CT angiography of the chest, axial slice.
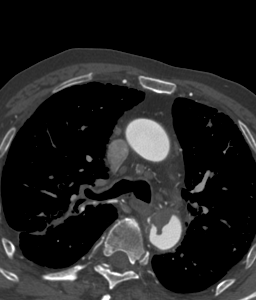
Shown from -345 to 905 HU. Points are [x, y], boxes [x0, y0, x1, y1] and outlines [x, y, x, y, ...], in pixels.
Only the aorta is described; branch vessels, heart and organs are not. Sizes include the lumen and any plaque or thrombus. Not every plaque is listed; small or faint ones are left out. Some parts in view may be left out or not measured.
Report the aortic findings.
Ascending aorta outline [137, 119, 151, 120, 158, 124, 164, 131, 168, 139, 168, 151, 162, 159, 147, 159, 139, 154, 130, 145, 126, 137, 126, 129, 132, 121]: not aneurysmal, dissected or narrowed. Patent lumen: near 620 HU.
Descending thoracic aorta outline [161, 210, 173, 211, 180, 223, 181, 230, 177, 241, 172, 246, 165, 249, 161, 249, 153, 244, 146, 236, 149, 219]: non-enhancing thickening of the wall. Patent lumen: [170, 235], along the left posterior wall, taking 60% of the vessel's area, about 640 HU. Wall thickening: [161, 218], on the right anterior side.